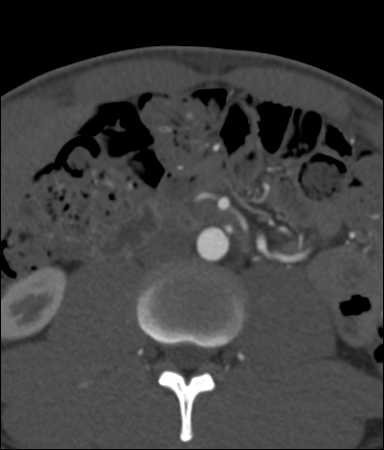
Axial CT angiography image of the abdomen.
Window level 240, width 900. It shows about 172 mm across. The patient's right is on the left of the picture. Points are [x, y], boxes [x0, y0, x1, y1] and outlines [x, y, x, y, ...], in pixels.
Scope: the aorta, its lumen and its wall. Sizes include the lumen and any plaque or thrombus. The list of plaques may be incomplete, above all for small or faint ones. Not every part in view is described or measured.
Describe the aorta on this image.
Abdominal aorta [198, 228, 227, 260]: unremarkable, about 14 mm across.